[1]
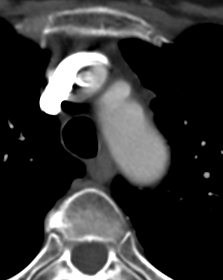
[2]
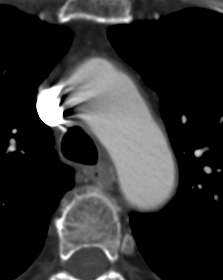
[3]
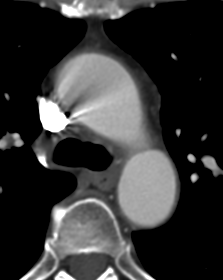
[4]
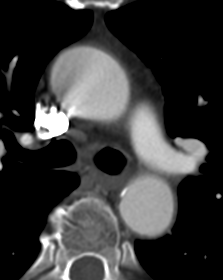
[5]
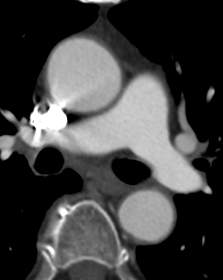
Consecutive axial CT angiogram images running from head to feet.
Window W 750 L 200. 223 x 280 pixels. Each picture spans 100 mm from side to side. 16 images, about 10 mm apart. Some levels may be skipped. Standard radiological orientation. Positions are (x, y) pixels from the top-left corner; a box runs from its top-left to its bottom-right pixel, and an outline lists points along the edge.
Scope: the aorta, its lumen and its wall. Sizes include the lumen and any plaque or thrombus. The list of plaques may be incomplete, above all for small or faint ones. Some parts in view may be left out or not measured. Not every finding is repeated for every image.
Image 2. Aortic arch outline (98, 62) (109, 62) (132, 81) (171, 152) (174, 166) (171, 191) (162, 203) (152, 208) (139, 208) (126, 199) (112, 158) (82, 118) (82, 106) (73, 100) (72, 74) (82, 64): no aneurysm, dissection or stenosis, seen along its length, about 26 mm in width.
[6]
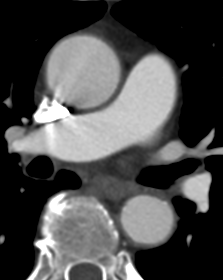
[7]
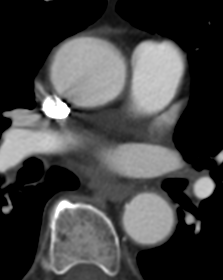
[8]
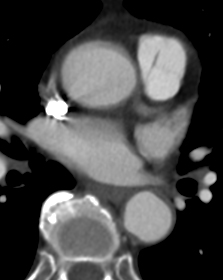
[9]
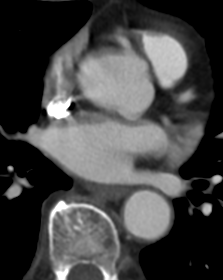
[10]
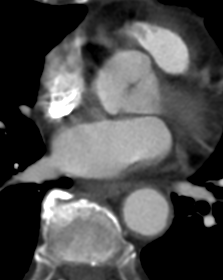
Image 8. Ascending aorta (61, 42)-(135, 103): no aneurysm, dissection or stenosis, about 28 mm wide, cut at a slant. Descending aorta (121, 191)-(172, 242): single lumen, without aneurysm or stenosis, diameter about 24 mm.
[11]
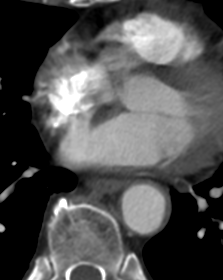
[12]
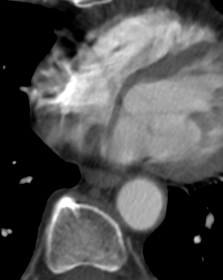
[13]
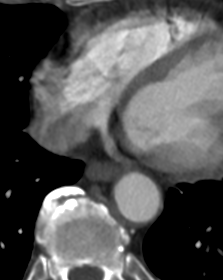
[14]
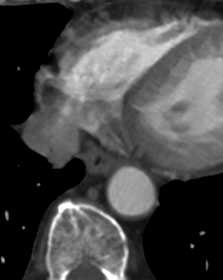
Image 11. Descending aorta (117, 180)-(168, 233): not aneurysmal, dissected or narrowed, measuring 24 by 23 mm. Lumen: (143, 208).
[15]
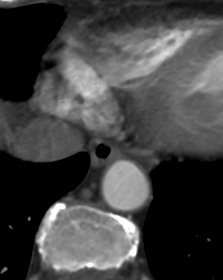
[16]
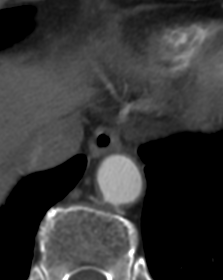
Image 16. Aorta (97, 155)-(141, 203): no aneurysm, dissection or stenosis, measuring 23 by 20 mm.
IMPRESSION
No aneurysm, dissection or stenosis on these images.